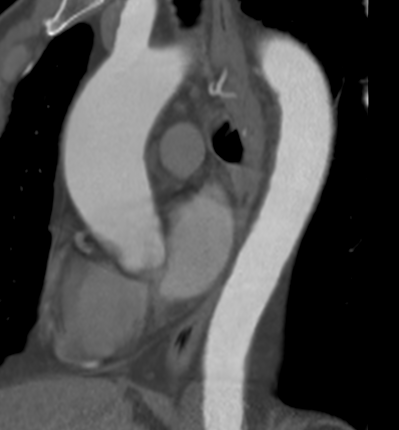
Oblique sagittal (candy-cane) CT angiogram reformat of the thoracic aorta.
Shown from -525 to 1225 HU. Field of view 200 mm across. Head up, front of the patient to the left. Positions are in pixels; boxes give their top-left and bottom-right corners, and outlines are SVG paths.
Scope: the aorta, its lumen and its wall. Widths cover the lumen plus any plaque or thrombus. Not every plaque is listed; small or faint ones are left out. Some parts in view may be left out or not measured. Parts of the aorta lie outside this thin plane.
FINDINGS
Ascending aorta x1=65 y1=35 x2=186 y2=241: mild dilatation, greatest width here about 40 mm.
Aorta from the descending thoracic part to the diaphragm outline M274 37L299 45L319 68L331 115L328 156L311 209L250 338L243 363L241 429H205L204 351L210 321L238 253L261 210L280 139L282 112L278 93L270 86L261 66V44L263 47L264 41Z: no aneurysm, dissection or stenosis, only partly in this plane.
IMPRESSION
Mild dilatation of the ascending aorta.